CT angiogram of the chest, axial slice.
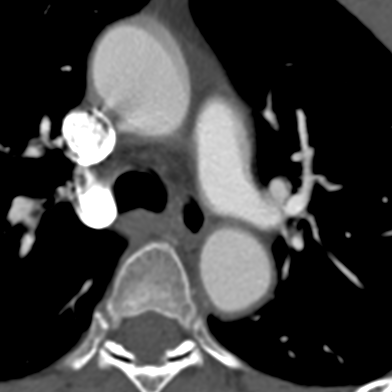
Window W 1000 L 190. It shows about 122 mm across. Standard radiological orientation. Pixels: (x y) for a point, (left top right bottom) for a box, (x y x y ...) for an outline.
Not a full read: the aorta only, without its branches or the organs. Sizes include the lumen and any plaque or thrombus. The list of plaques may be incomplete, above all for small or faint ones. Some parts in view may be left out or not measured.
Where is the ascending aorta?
(92 23 189 135).
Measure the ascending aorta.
About 29 mm wide, cut at a slant.
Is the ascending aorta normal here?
Single lumen, without aneurysm or stenosis.
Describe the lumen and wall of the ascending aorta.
Lumen: about 390 HU.
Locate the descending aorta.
(201 229 269 311).
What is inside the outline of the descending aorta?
Lumen: near 390 HU.
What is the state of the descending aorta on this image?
No aneurysm, dissection or stenosis.
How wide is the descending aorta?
Measuring 26 by 22 mm.